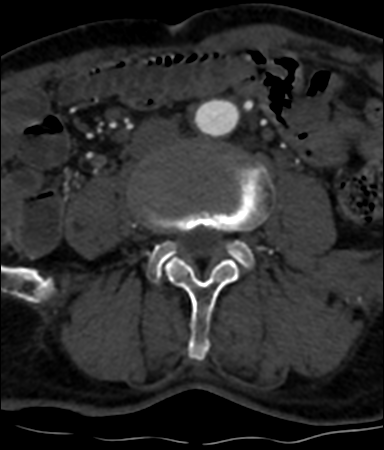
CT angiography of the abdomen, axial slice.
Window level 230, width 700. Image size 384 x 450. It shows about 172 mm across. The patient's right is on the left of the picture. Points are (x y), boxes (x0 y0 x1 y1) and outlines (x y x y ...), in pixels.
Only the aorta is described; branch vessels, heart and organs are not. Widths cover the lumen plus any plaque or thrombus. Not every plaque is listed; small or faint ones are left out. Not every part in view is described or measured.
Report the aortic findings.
Abdominal aorta: outline (212 99 230 101 239 111 236 125 224 135 204 134 194 122 194 114 198 107)
- finding: not aneurysmal, dissected or narrowed
- size: 21 x 16 mm